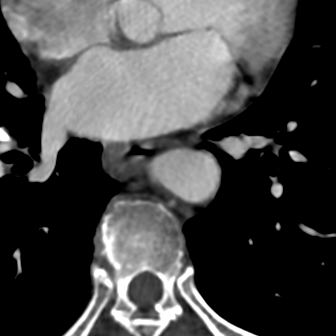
Axial CT angiography image of the chest.
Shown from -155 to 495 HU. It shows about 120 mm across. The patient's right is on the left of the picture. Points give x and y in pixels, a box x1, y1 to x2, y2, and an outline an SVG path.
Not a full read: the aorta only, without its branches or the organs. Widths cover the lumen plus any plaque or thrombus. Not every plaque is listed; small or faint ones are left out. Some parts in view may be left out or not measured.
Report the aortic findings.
[{"segment": "descending aorta", "location": "x1=154 y1=153 x2=217 y2=201", "finding": "single lumen, without aneurysm or stenosis", "size": "about 17 mm wide, cut at a slant", "patent lumen": "near 270 HU"}]